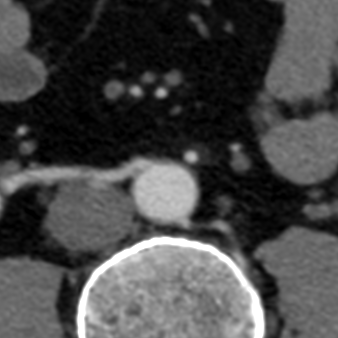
CT angiogram of the abdomen, axial slice.
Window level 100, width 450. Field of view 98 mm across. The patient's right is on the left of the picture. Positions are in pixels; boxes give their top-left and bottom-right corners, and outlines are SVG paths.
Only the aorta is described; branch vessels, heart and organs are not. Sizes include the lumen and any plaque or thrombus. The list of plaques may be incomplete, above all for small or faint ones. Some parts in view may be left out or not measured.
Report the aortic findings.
[{"segment": "abdominal aorta", "location": "x1=136 y1=165 x2=193 y2=217", "finding": "no aneurysm, dissection or stenosis", "size": "measuring 18 by 15 mm", "patent lumen": "about 210 HU"}]